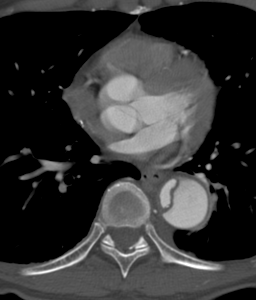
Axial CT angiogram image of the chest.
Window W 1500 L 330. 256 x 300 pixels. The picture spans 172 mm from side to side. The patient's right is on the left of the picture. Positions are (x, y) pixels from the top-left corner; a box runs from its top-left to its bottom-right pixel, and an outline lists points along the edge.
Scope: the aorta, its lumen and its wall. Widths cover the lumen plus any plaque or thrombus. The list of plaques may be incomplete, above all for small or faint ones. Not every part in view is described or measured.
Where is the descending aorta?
(159, 175)-(213, 229).
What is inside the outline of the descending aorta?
True lumen: outline (173, 178) (176, 179) (176, 182) (173, 187) (170, 188) (168, 205) (163, 208) (160, 203) (160, 190) (167, 181), on the right anterior side. False lumen: outline (179, 177) (197, 181) (204, 188) (207, 195) (207, 212) (204, 219) (197, 225) (200, 227) (197, 229) (195, 229) (194, 226) (192, 228) (176, 227) (163, 218) (163, 213) (173, 204) (173, 192) (179, 184), near 590 HU.
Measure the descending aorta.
37 x 36 mm.
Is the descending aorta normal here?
Dissection.